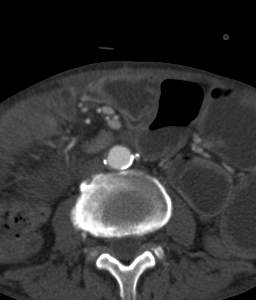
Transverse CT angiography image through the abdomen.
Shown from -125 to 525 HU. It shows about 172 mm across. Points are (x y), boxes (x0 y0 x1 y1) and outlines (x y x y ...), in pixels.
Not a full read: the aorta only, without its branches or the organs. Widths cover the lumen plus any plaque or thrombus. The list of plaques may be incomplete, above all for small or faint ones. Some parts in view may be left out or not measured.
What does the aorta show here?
Abdominal aorta outline (117 145 126 145 133 151 133 163 122 172 113 171 104 164 105 152 110 147): no aneurysm, dissection or stenosis, diameter about 20 mm. Lumen: outline (115 146 125 147 130 153 126 162 119 165 118 168 112 167 106 160 110 150). Calcified plaque: (105 162), on the right side; (132 157), along the left wall.